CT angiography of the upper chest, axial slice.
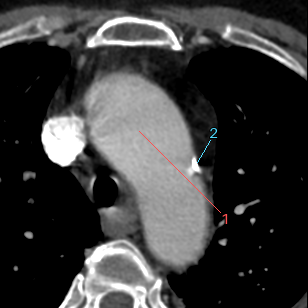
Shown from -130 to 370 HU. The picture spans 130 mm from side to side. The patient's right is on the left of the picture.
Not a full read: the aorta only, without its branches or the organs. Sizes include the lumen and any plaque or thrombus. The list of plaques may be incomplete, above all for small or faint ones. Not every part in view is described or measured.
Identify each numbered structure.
1. Lumen of the aortic arch.
2. Calcified plaque in the aortic arch.
Mild dilatation of the aortic arch. Atherosclerosis, with aortic wall calcification.